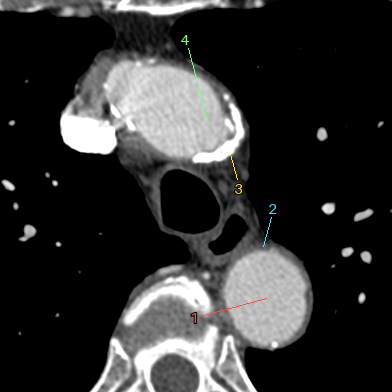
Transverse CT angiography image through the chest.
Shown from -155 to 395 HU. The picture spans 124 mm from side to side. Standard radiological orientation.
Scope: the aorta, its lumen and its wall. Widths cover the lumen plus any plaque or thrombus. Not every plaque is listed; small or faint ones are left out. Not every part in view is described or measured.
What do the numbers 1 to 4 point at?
1. Contrast-filled lumen of the descending aorta.
2. Non-calcified wall material in the descending aorta.
3. Calcified plaque in the ascending aorta.
4. Contrast-filled lumen of the ascending aorta.
No aneurysm, dissection or stenosis here. Calcified plaque and non-calcified plaque or thrombus.